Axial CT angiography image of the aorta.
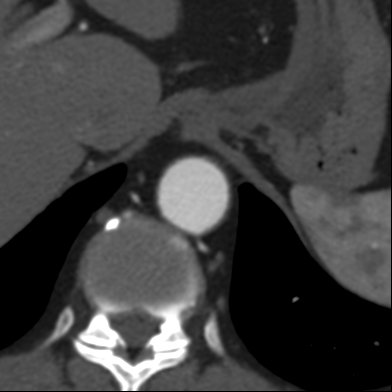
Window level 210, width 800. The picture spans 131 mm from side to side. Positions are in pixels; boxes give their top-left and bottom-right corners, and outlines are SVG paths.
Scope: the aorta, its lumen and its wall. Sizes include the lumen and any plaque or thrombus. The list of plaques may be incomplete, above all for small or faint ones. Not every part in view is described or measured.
FINDINGS
Aorta outline M189 157L214 163L228 185L224 214L204 232H187L175 226L163 216L159 206V183L165 171Z: no aneurysm, dissection or stenosis, about 24 mm across. Contrast-filled lumen: about 390 HU.
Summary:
No aneurysm, dissection or stenosis here.